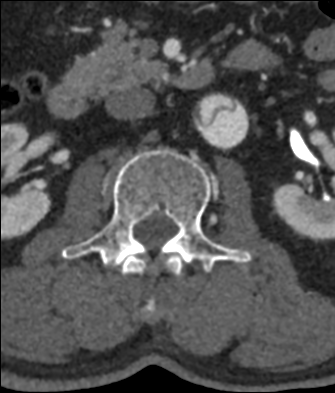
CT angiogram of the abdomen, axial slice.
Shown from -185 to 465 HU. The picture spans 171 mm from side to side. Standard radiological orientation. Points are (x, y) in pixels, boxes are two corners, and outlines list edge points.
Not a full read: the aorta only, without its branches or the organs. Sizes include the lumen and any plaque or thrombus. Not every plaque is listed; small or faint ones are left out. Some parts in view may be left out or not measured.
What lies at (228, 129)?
False lumen of the abdominal aorta.
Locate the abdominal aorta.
(200, 96)-(247, 146).
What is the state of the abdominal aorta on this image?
Dissection.
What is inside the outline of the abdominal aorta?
True lumen: outline (213, 96) (228, 98) (231, 105) (215, 106) (209, 121) (204, 123) (202, 102), on the right anterior side. False lumen: outline (238, 105) (244, 110) (247, 121) (244, 135) (231, 146) (213, 144) (200, 128) (210, 126) (220, 111) (227, 110) (233, 113), on the left posterior side, near 290 HU.
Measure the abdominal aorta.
Measuring 27 by 24 mm.